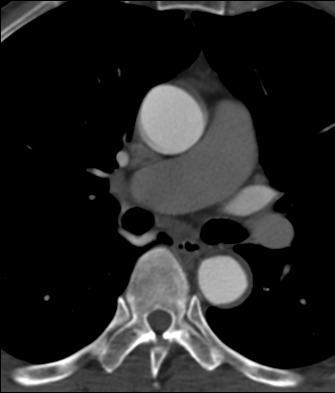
CT angiogram of the chest, axial slice.
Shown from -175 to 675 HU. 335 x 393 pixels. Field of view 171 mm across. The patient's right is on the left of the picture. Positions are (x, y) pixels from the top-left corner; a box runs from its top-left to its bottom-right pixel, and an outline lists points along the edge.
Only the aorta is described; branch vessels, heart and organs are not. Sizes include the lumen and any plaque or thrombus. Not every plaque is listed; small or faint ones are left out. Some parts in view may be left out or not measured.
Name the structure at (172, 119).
Patent lumen of the ascending aorta.
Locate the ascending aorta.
Outline (158, 86) (170, 86) (181, 90) (193, 100) (201, 113) (201, 132) (197, 139) (183, 150) (165, 151) (148, 135) (141, 122) (143, 103) (148, 94).
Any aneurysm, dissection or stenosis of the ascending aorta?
No aneurysm, dissection or stenosis.
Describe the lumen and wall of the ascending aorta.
Patent lumen: near 390 HU.
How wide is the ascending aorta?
Diameter about 32 mm.
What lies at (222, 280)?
Patent lumen of the descending aorta.
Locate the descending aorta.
Outline (220, 253) (240, 259) (248, 275) (247, 292) (244, 298) (236, 303) (213, 302) (200, 287) (200, 266) (207, 259).
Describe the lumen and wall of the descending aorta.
Patent lumen: near 410 HU. Non-calcified wall material: (241, 265), on the left anterior side, near 120 HU.
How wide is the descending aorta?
Measuring 28 by 25 mm.
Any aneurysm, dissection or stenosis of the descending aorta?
Single lumen, without aneurysm or stenosis.